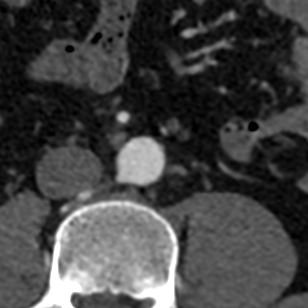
Transverse CT angiography image through the abdomen.
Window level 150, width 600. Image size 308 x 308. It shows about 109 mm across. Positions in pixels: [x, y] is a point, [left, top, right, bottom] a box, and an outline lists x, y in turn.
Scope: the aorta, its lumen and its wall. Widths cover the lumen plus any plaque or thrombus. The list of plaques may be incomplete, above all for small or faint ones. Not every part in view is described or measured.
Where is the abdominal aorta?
[119, 138, 162, 183].
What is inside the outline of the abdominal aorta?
Lumen: near 290 HU.
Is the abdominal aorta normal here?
No aneurysm, dissection or stenosis.
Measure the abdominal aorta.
About 16 mm across.